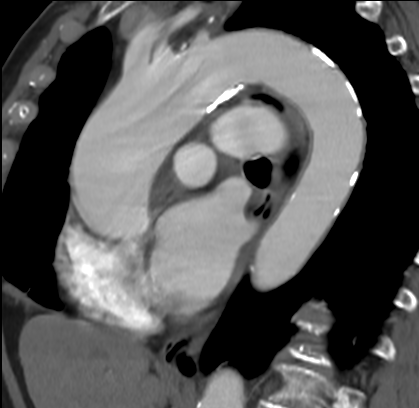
Oblique sagittal (candy-cane) CT angiography reformat of the thoracic aorta.
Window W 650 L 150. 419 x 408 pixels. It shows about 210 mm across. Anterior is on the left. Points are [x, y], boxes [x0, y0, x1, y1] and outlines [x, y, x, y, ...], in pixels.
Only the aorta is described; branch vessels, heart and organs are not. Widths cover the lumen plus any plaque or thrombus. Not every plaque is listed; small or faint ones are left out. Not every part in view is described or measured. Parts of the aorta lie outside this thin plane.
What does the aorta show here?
[{"segment": "aorta from the ascending part to the descending thoracic part", "location": "[68, 33, 366, 286]", "finding": "mild dilatation in the ascending part", "size": "greatest width here about 41 mm", "non-calcified wall material": "[309, 136]; [345, 200]; [363, 151]", "calcified plaque": "[223, 97]; [317, 52]; [337, 211]; [350, 88]; [353, 179]; [359, 112]"},
{"segment": "aorta", "location": "[201, 368, 247, 407]", "finding": "not aneurysmal, dissected or narrowed", "size": "only partly in this plane", "contrast-filled lumen": "outline [226, 373, 234, 375, 238, 380, 236, 389, 241, 395, 238, 398, 240, 407, 202, 407, 203, 398, 210, 385, 217, 376], near 250 HU"}]